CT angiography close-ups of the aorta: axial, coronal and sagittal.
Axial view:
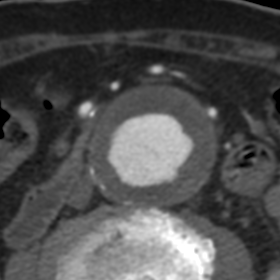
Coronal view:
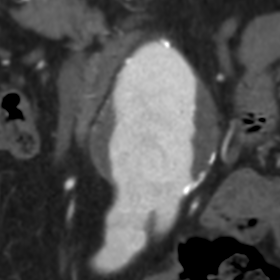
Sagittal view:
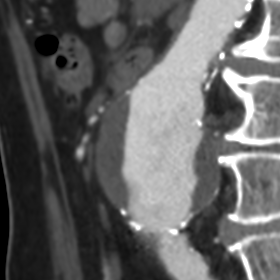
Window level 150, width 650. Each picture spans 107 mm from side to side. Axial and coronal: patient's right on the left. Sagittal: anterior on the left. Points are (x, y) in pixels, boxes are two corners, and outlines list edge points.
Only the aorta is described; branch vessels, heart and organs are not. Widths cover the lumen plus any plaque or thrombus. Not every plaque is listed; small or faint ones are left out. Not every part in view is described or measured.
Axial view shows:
Abdominal aorta outline (146, 83) (171, 84) (186, 91) (199, 102) (212, 125) (213, 152) (203, 180) (185, 198) (169, 205) (129, 205) (102, 185) (91, 170) (88, 155) (93, 116) (114, 97): aneurysm, about 48 mm across. Lumen: outline (146, 114) (165, 114) (173, 118) (180, 125) (182, 133) (191, 140) (191, 149) (175, 169) (176, 175) (171, 180) (134, 185) (121, 179) (109, 160) (109, 151) (116, 130) (126, 120). Non-calcified wall material: (164, 100), around most of the circumference, near 40 HU.
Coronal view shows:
Abdominal aorta outline (150, 42) (173, 42) (198, 74) (199, 82) (208, 87) (219, 129) (214, 150) (217, 160) (208, 180) (197, 191) (185, 194) (177, 209) (113, 209) (118, 187) (96, 168) (95, 155) (88, 153) (92, 148) (88, 143) (92, 140) (90, 127) (111, 99) (127, 58): aneurysmal, greatest width here about 46 mm. Lumen: (153, 134). Non-calcified wall material: (102, 139); (205, 132).
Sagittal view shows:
Abdominal aorta outline (198, 0) (252, 0) (252, 8) (245, 15) (245, 21) (227, 42) (225, 61) (217, 65) (218, 74) (211, 87) (206, 82) (198, 82) (179, 72) (160, 58) (165, 57) (167, 55) (163, 52) (168, 52) (174, 45) (181, 26) (190, 21) (186, 15) (193, 14): no aneurysm, dissection or stenosis, greatest width here about 19 mm. Lumen: (191, 53). Non-calcified wall material: (212, 69). Calcified plaque: (222, 55); (238, 24); (248, 7).
Abdominal aorta outline (160, 62) (210, 88) (201, 91) (203, 121) (218, 146) (220, 182) (213, 202) (201, 213) (188, 216) (187, 226) (179, 231) (136, 232) (130, 226) (133, 217) (125, 216) (102, 189) (105, 185) (95, 171) (98, 162) (93, 152) (111, 101) (129, 96) (128, 91): aneurysmal dilatation, greatest width here about 45 mm. Lumen: (160, 142). Non-calcified wall material: (110, 155); (205, 167). Calcified plaque: (138, 227); (174, 231); (199, 123).
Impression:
Aneurysm of the abdominal aorta. Calcified and non-calcified wall material.